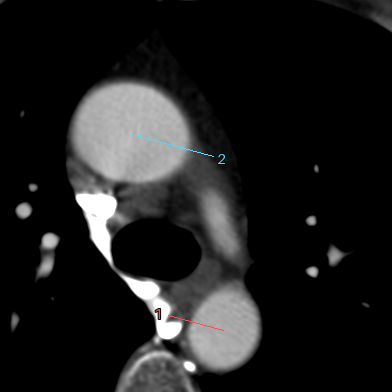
Axial CT angiography image of the chest.
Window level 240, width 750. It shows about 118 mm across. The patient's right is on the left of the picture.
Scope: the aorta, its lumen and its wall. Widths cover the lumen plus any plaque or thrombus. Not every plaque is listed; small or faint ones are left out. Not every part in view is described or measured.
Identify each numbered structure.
1. Lumen of the descending aorta.
2. Lumen of the ascending aorta.
No aneurysm, dissection or stenosis here.